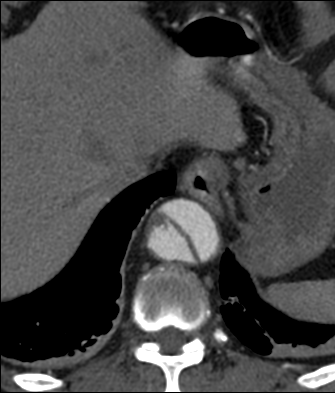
CT angiography of the aorta, axial slice.
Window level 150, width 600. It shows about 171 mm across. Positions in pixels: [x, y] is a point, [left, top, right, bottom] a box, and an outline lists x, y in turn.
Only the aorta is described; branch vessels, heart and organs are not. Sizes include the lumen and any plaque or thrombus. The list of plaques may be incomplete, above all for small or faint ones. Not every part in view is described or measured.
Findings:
Aorta [149, 200, 216, 261]: dissected, with a true and a false lumen, diameter about 33 mm. True lumen: [179, 247], on the right posterior side. False lumen: [207, 224], on the left anterior side, about 260 HU.
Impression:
Dissection of the aorta.